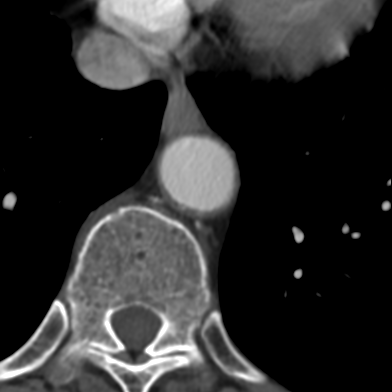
CT angiogram of the chest, axial slice.
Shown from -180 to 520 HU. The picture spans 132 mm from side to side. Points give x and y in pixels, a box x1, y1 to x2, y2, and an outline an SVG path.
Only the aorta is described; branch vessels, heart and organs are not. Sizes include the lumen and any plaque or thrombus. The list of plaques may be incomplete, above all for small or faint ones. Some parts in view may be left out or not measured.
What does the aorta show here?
[{"segment": "descending aorta", "location": "x1=162 y1=137 x2=236 y2=217", "finding": "no aneurysm, dissection or stenosis", "size": "28 x 25 mm", "contrast-filled lumen": "near 300 HU", "non-calcified plaque or thrombus": "(x=194, y=212), along the posterior wall"}]